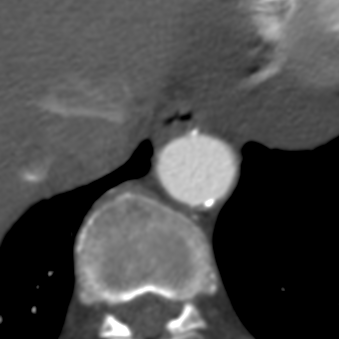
Axial CT angiogram image of the aorta.
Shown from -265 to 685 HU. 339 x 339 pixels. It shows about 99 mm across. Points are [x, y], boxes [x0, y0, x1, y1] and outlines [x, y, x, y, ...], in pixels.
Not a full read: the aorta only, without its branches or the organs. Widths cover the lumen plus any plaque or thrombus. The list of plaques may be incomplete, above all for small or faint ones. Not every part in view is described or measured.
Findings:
Aorta outline [179, 126, 212, 126, 224, 133, 235, 149, 238, 174, 228, 194, 214, 205, 179, 205, 165, 196, 156, 182, 156, 149, 163, 137]: no aneurysm, dissection or stenosis, measuring 25 by 24 mm. Contrast-filled lumen: outline [190, 134, 221, 142, 233, 161, 233, 175, 226, 191, 220, 195, 209, 189, 202, 201, 195, 199, 190, 204, 172, 196, 158, 172, 163, 149]. Non-calcified plaque or thrombus: [180, 132], on the right anterior side; [211, 132], on the left anterior side. Wall calcification: [209, 202], on the posterior side.
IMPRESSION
No aneurysm, dissection or stenosis here. Atherosclerosis, with calcified plaque and non-calcified plaque or thrombus.